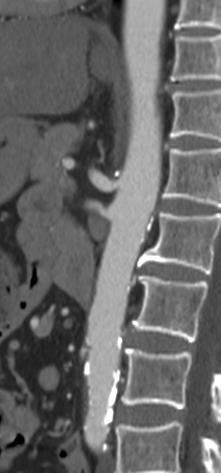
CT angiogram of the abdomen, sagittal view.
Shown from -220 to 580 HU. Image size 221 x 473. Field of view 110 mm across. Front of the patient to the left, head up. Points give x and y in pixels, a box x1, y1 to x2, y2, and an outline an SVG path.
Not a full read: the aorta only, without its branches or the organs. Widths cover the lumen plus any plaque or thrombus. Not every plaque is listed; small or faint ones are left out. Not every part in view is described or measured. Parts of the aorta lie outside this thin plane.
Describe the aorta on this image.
[{"segment": "aorta from the descending thoracic part to the abdominal part", "location": "outline M126 0H163L164 4L157 42L159 182L151 211L155 217L139 246L129 280L112 420L106 435H85L86 329L112 227L116 174L125 168L132 130Z", "finding": "single lumen, without aneurysm or stenosis", "size": "greatest width here about 20 mm", "non-calcified plaque or thrombus": "(x=158, y=108)", "wall calcification": "(x=87, y=371); (x=113, y=395); (x=117, y=173); (x=119, y=340); (x=128, y=288); (x=148, y=227)"}]